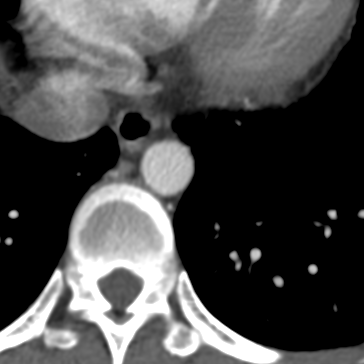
Transverse CT angiography image through the chest.
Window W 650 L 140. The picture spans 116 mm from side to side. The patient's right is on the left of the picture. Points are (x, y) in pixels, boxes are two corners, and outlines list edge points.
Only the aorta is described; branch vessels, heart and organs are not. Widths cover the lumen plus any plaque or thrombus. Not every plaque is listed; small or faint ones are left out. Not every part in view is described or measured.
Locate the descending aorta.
(143, 143)-(190, 193).
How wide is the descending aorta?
Measuring 17 by 15 mm.
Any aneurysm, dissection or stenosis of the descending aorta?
Unremarkable.
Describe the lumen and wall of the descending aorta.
Lumen: about 290 HU.